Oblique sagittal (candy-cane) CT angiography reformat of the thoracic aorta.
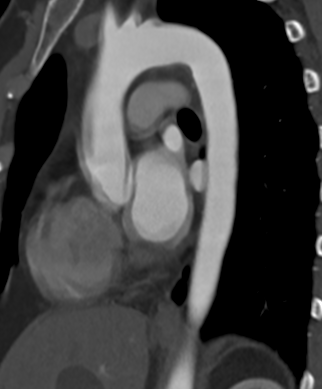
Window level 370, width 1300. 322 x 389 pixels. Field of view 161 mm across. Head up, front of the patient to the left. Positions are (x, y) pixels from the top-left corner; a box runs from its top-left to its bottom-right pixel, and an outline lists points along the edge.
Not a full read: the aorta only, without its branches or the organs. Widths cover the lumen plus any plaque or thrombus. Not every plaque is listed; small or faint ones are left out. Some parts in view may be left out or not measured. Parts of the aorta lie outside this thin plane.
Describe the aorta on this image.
Aorta from the ascending part to the descending thoracic part outline (134, 14) (193, 28) (212, 40) (231, 81) (233, 215) (210, 303) (194, 327) (189, 293) (205, 213) (208, 131) (191, 69) (178, 62) (153, 65) (123, 93) (131, 195) (95, 195) (81, 165) (86, 97) (98, 67) (102, 23): unremarkable, up to about 27 mm wide on this picture.